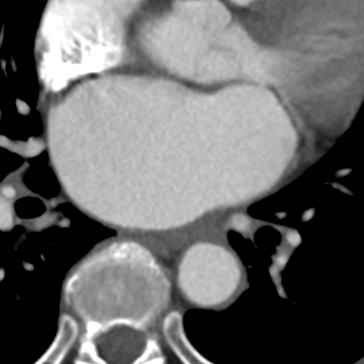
CT angiography of the chest, axial slice.
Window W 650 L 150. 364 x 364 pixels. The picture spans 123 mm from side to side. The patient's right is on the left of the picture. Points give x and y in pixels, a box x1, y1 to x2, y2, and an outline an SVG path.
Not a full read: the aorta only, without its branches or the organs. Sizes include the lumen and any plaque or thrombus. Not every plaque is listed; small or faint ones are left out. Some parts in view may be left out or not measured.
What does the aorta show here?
Descending thoracic aorta: outline M196 245L228 247L242 261L244 287L238 299L228 307L202 309L190 303L182 293L180 265L186 253Z
- finding: no aneurysm, dissection or stenosis
- size: diameter about 23 mm
- patent lumen: (x=205, y=273)